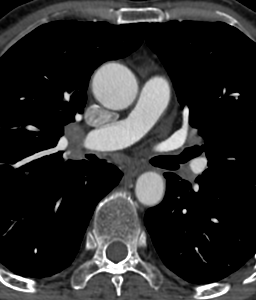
Transverse CT angiogram image through the chest.
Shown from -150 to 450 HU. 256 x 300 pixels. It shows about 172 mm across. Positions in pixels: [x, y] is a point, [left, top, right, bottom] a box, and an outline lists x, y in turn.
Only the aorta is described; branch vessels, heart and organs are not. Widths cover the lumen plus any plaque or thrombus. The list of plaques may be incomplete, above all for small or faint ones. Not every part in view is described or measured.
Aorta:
Proximal ascending aorta [93, 63, 136, 108]: no aneurysm, dissection or stenosis, 31 x 29 mm. Contrast-filled lumen: about 290 HU.
Descending thoracic aorta [136, 173, 162, 203]: no aneurysm, dissection or stenosis, 22 x 18 mm.
Conclusion:
No aneurysm, dissection or stenosis here.